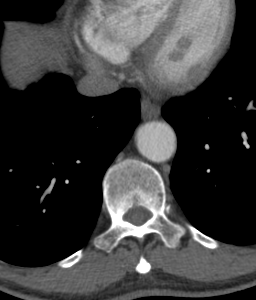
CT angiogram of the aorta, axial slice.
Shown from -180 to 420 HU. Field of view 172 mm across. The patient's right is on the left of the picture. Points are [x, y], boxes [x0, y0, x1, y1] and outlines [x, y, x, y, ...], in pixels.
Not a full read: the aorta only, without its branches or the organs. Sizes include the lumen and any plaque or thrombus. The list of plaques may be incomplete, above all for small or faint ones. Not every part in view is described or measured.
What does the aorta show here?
Aorta: outline [150, 123, 164, 124, 173, 134, 173, 149, 170, 155, 163, 160, 152, 160, 146, 156, 138, 146, 139, 130]
- finding: no aneurysm, dissection or stenosis
- size: 27 x 24 mm
- patent lumen: about 230 HU